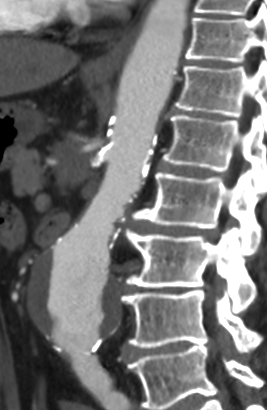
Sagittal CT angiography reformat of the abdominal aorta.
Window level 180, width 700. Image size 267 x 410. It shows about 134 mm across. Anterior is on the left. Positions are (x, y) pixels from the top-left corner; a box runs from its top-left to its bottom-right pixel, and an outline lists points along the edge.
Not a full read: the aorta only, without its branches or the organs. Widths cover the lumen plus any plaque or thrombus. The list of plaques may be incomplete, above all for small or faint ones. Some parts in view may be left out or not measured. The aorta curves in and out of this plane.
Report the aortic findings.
Aorta from the descending thoracic part to the abdominal part outline (159, 0) (186, 0) (187, 37) (166, 109) (158, 111) (163, 125) (145, 185) (113, 243) (77, 221) (107, 175) (100, 149) (112, 141) (105, 135) (117, 111) (119, 74): no dissection or stenosis seen; the true width is hard to judge on this cut, up to about 25 mm wide on this picture. Non-calcified wall material: outline (159, 112) (163, 113) (163, 124) (159, 127) (157, 135) (154, 133) (154, 126); (185, 30). Wall calcification: (103, 150); (109, 132); (112, 120); (145, 172).
Abdominal aorta (25, 224)-(122, 353): aneurysmal dilatation, greatest width here about 44 mm. Patent lumen: (75, 295), about 300 HU. Non-calcified wall material: outline (46, 250) (52, 251) (46, 305) (54, 319) (50, 335) (41, 331) (41, 326) (34, 320) (27, 307) (29, 300) (25, 297) (30, 285) (29, 277) (32, 275) (30, 271) (36, 265) (35, 259) (40, 252); outline (111, 273) (115, 276) (114, 281) (120, 289) (118, 297) (121, 315) (112, 334) (102, 339) (99, 337) (98, 330) (104, 317) (100, 299) (107, 276). Wall calcification: (58, 349); (94, 348).